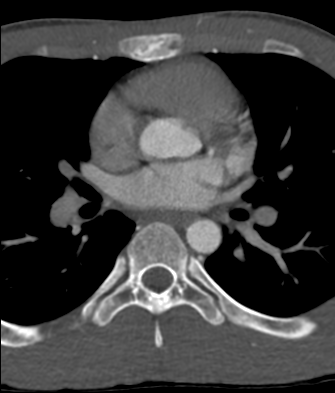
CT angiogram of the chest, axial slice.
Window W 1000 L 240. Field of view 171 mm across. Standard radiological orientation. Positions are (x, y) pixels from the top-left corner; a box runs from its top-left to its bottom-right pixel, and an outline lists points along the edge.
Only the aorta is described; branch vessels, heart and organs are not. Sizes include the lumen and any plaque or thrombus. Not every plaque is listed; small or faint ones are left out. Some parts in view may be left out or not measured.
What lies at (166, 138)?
Contrast-filled lumen of the ascending aorta.
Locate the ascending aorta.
(139, 118)-(201, 160).
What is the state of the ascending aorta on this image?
Unremarkable.
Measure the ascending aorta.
Short axis about 22 mm (oblique cut).
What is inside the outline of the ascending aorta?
Contrast-filled lumen: near 420 HU.
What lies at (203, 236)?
Contrast-filled lumen of the descending thoracic aorta.
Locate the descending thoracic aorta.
(187, 220)-(219, 252).
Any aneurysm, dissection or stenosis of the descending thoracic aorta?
Normal.
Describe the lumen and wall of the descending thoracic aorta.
Contrast-filled lumen: near 410 HU.
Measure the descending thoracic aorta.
Diameter about 17 mm.